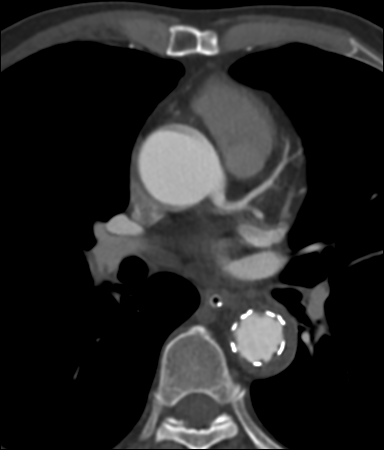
CT angiogram of the chest, axial slice.
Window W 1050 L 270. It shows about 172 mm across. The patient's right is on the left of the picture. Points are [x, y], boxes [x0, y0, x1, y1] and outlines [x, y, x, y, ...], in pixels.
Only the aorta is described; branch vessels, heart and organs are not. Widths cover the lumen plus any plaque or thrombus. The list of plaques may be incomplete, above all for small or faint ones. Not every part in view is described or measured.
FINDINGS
Proximal ascending aorta [138, 125, 224, 209]: borderline calibre; not dissected or narrowed, diameter about 38 mm. Lumen: near 480 HU.
Descending aorta [230, 306, 296, 372]: dissection, 30 x 30 mm. True lumen: [259, 337], near 490 HU. False lumen: [261, 309], on the anterior side; [289, 349], on the left posterior side. Bright stent struts ring the lumen.
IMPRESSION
Borderline calibre of the proximal ascending aorta. Dissection of the descending aorta. The ascending aorta is spared here and on the rest of the scan: Stanford type B.